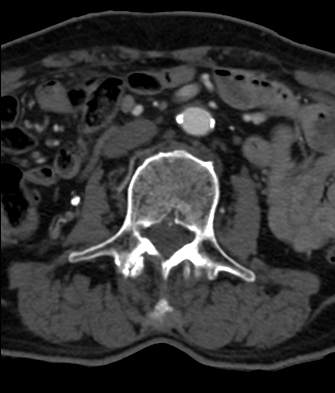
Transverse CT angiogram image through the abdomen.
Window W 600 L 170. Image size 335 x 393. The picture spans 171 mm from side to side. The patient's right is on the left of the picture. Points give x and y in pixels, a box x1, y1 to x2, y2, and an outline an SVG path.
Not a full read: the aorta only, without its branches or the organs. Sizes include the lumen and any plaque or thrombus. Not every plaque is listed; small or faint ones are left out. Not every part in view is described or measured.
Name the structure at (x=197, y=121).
Patent lumen of the abdominal aorta.
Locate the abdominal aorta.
Outline M190 107L203 110L213 120V127L209 131L190 133L177 122L178 115Z.
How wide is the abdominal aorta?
About 13 mm wide, cut at a slant.
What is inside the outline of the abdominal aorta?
Patent lumen: outline M190 107L201 109L210 117L207 130L203 133H190L183 127L185 111Z. Wall calcification: (x=179, y=119), along the right wall; (x=212, y=121), on the left side.
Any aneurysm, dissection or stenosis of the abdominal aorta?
No aneurysm, dissection or stenosis.